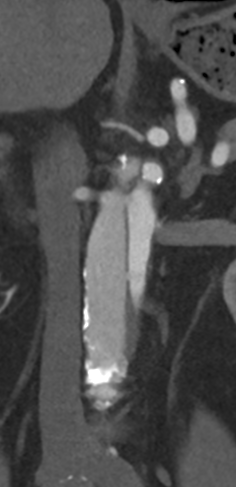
CT angiography of the abdomen, coronal view.
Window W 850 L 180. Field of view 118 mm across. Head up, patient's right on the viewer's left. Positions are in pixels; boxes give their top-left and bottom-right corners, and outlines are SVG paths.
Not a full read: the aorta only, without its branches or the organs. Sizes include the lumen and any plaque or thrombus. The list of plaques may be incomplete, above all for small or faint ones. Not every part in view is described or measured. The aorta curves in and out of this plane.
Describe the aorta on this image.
Abdominal aorta outline M120 158L138 176H163L144 184L159 226L149 240L138 299V343L128 353L125 376L113 386V400L97 404L85 383L82 273L102 208L99 194L133 190L141 180L119 177Z: dissection, up to about 31 mm wide on this picture. True lumen: outline M140 183H143L150 192L156 224L149 240L144 288L138 304L135 305L128 280L127 209L129 194Z, about 350 HU. False lumen: outline M112 374L116 380L111 386L116 390V395L112 399L100 402L92 391L100 385H107L112 379Z; outline M113 190L127 196L123 210L127 273L122 351L125 359L120 366L116 362L101 367L93 365L91 358L96 348L88 344L87 336L90 326L88 287L85 285L89 259L87 243L102 208L101 194Z; outline M130 165L132 167L130 178L121 179L117 171L125 170Z. Non-calcified plaque or thrombus: (x=131, y=323). Calcified plaque: (x=86, y=317); (x=92, y=374); (x=123, y=159); (x=158, y=180).